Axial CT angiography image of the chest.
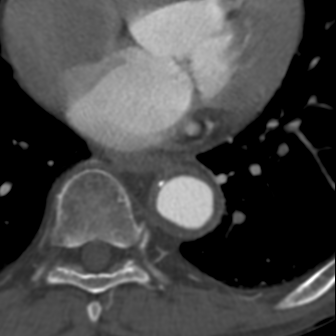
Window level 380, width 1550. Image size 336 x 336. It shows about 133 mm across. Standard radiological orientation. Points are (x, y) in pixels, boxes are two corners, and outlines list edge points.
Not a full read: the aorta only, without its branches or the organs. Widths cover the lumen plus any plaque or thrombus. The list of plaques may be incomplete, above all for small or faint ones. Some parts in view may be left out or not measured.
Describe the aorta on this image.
Descending aorta: (149, 172)-(221, 232)
- finding: not aneurysmal, dissected or narrowed
- size: measuring 29 by 24 mm
- contrast-filled lumen: outline (179, 175) (196, 177) (206, 182) (213, 191) (213, 213) (197, 229) (176, 225) (156, 210) (158, 192) (167, 190) (170, 179)
- non-calcified plaque or thrombus: outline (153, 187) (157, 193) (155, 210) (164, 219) (184, 228) (185, 232) (167, 229) (153, 217) (149, 208) (149, 195), on the right posterior side; outline (199, 175) (207, 177) (218, 188) (221, 196) (220, 214) (204, 230) (202, 226) (214, 213) (214, 191) (206, 181) (198, 178), along the left wall